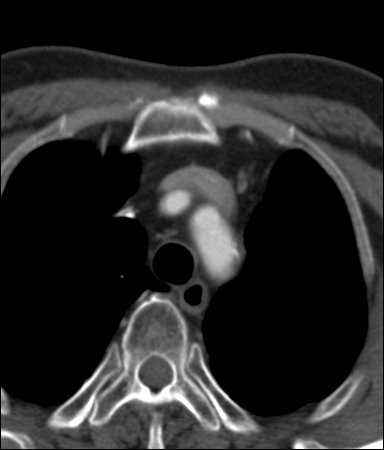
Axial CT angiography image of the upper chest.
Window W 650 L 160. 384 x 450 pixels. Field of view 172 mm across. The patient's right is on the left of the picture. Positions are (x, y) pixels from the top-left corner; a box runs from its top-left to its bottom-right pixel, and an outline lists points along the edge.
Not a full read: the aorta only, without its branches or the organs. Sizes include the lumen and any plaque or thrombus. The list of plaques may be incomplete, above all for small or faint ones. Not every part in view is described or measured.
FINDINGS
Aortic arch (192, 206)-(237, 276): not aneurysmal, dissected or narrowed, seen along its length, about 16 mm in width. Lumen: about 320 HU.
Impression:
No aneurysm, dissection or stenosis here.